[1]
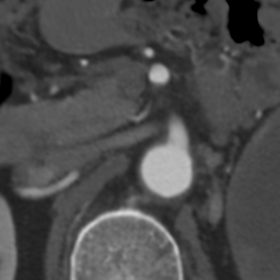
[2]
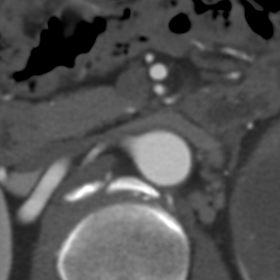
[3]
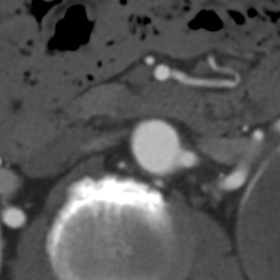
Axial CT angiography series of the aorta from top to bottom.
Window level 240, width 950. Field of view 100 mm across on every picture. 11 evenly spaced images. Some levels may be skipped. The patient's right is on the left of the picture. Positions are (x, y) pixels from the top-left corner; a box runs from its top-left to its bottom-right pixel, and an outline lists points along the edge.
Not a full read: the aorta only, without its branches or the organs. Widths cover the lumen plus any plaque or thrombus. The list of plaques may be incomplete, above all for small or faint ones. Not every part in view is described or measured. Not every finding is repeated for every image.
Image 3. Abdominal aorta (132, 119)-(189, 173): single lumen, without aneurysm or stenosis, 22 x 18 mm.
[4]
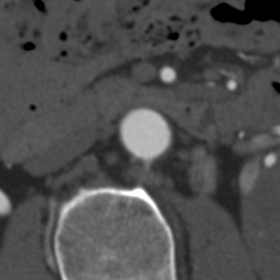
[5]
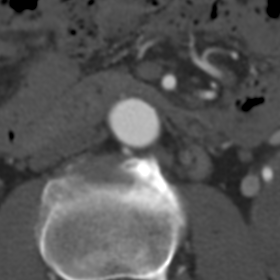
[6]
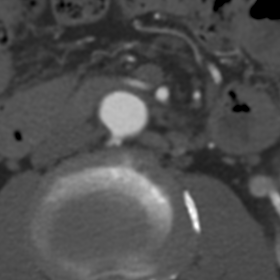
Image 5. Abdominal aorta (109, 97)-(159, 147): not aneurysmal, dissected or narrowed, 19 x 17 mm.
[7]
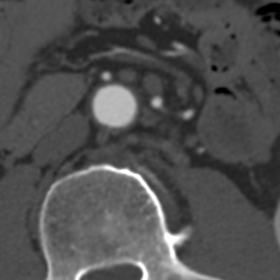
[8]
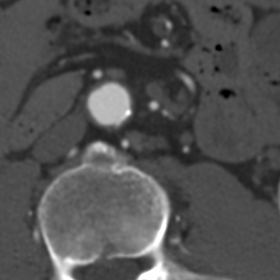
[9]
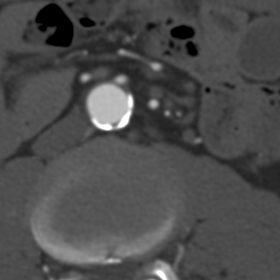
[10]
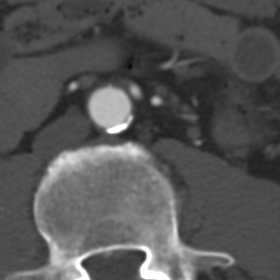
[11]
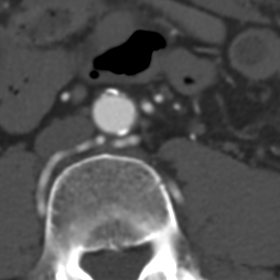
Image 11. Abdominal aorta (92, 87)-(134, 133): single lumen, without aneurysm or stenosis, about 16 mm across. Calcified plaque: (123, 131), on the left posterior side.
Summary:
No aneurysm, dissection or stenosis on these images. Atherosclerosis, with calcified plaque.